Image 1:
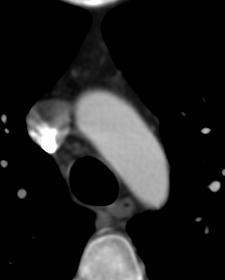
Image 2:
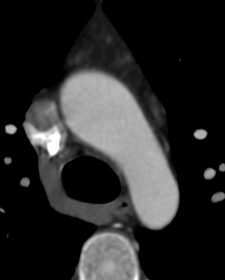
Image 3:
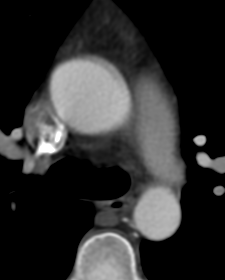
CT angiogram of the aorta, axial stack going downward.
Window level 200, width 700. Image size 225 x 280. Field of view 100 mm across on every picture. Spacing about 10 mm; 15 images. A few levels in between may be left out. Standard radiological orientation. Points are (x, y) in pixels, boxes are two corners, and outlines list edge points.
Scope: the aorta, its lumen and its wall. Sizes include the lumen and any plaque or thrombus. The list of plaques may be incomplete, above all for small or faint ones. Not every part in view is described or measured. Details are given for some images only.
Image 1. Aortic arch outline (91, 92) (106, 92) (128, 105) (158, 143) (167, 173) (167, 194) (159, 206) (151, 206) (144, 202) (104, 157) (94, 141) (79, 128) (77, 105): normal, seen along its length, about 23 mm in width.
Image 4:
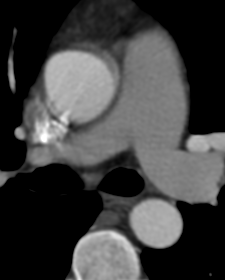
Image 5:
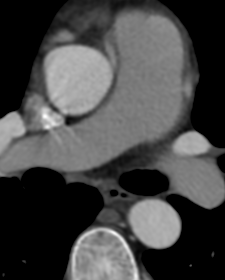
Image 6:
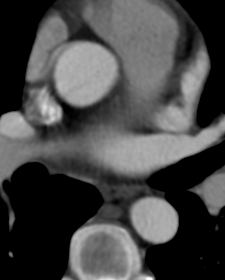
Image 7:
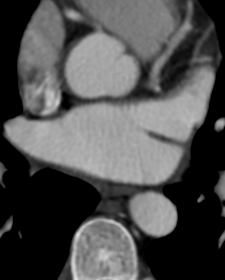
Image 5. Ascending aorta (45, 46)-(111, 113): single lumen, without aneurysm or stenosis, measuring 31 by 30 mm. Descending aorta (130, 200)-(179, 247): normal, 23 x 20 mm.
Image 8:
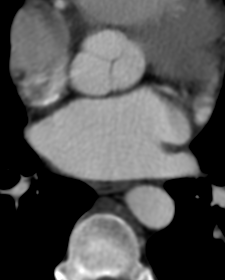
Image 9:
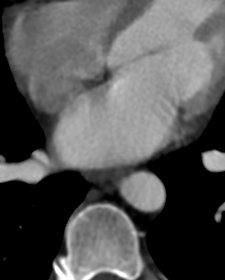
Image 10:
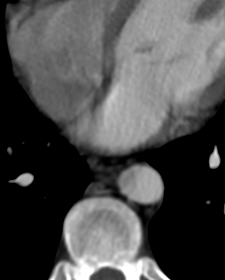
Image 10. Descending aorta (127, 168)-(161, 202): normal, measuring 16 by 14 mm.
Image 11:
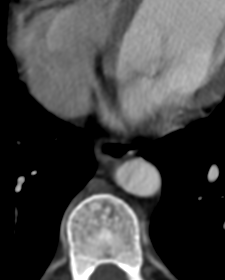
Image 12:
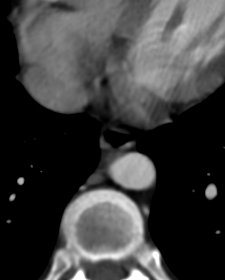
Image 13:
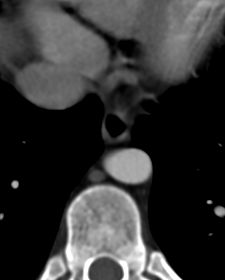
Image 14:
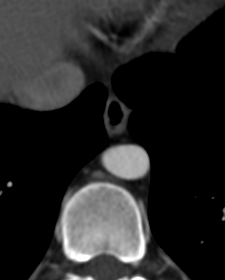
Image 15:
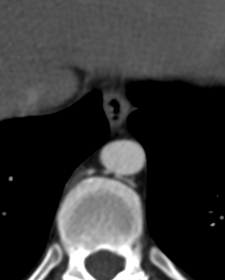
Image 11. Descending aorta (118, 160)-(158, 194): normal, about 15 mm wide, cut at a slant.
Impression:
No aneurysm, dissection or stenosis on these images.